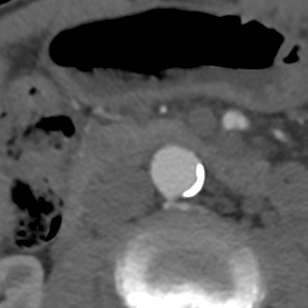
Transverse CT angiogram image through the abdomen.
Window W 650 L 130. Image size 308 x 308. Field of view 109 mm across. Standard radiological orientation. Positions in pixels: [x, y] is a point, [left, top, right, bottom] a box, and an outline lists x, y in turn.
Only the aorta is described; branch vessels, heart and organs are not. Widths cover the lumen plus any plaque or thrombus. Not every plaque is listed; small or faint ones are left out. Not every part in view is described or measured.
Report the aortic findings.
Abdominal aorta: [153, 147, 205, 197]
- finding: single lumen, without aneurysm or stenosis
- size: 20 x 17 mm
- lumen: about 230 HU
- calcified plaque: [200, 171], on the left side